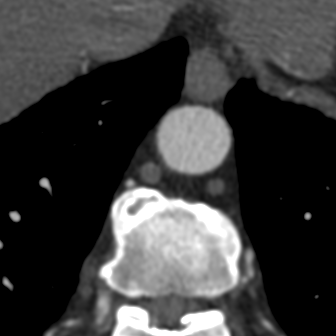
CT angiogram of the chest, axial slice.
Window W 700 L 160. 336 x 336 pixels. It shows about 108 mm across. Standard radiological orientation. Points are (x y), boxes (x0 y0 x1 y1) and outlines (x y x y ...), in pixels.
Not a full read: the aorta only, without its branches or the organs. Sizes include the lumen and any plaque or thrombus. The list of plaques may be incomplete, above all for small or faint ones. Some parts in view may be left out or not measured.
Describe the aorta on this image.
Descending aorta (160 108 228 172): unremarkable, 22 x 21 mm.